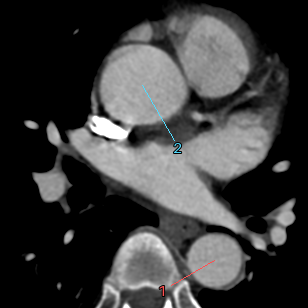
Transverse CT angiography image through the chest.
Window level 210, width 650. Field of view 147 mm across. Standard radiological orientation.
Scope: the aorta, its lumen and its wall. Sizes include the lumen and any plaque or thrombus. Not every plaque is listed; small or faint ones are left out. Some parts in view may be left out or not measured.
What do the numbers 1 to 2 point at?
1. Lumen of the descending thoracic aorta.
2. Lumen of the proximal ascending aorta.
Borderline calibre of the proximal ascending aorta.